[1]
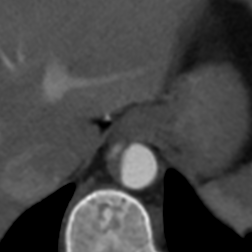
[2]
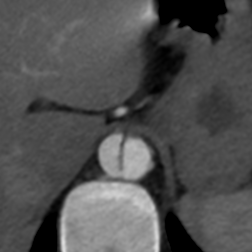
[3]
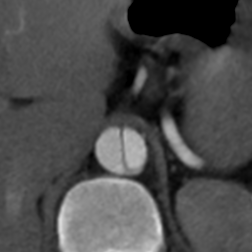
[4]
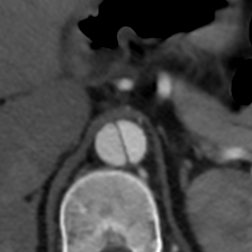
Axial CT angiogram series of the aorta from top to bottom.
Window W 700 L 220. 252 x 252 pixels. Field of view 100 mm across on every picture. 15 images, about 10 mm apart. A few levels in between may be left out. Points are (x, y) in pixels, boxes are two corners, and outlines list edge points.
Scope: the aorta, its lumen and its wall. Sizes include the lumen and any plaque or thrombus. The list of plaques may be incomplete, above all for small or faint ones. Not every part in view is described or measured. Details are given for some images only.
Image 4. Aorta (96, 121)-(145, 164): dissection, 20 x 18 mm. True lumen: (134, 141), along the left wall. False lumen: (109, 145), along the right wall, about 310 HU.
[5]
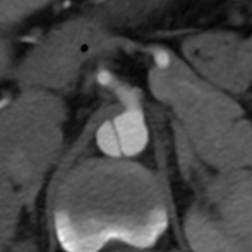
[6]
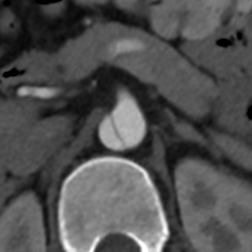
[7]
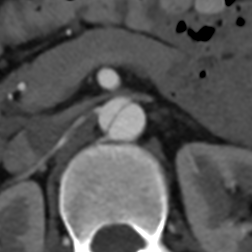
Image 7. Abdominal aorta (99, 97)-(144, 139): dissection, diameter about 18 mm. True lumen: (126, 123). False lumen: (112, 108), on the right anterior side, near 340 HU.
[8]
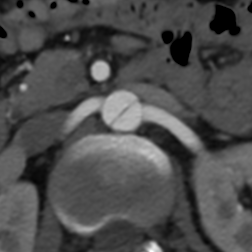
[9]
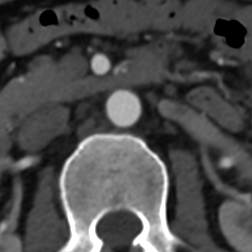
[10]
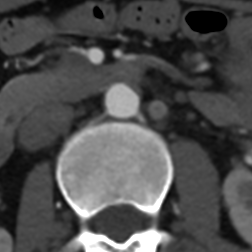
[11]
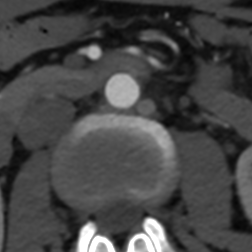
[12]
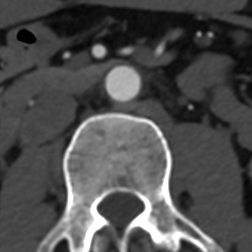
Image 8. Abdominal aorta (97, 91)-(155, 130): dissection, measuring 22 by 15 mm. True lumen: (133, 115), along the left posterior wall. False lumen: (112, 105), on the right anterior side, about 350 HU.
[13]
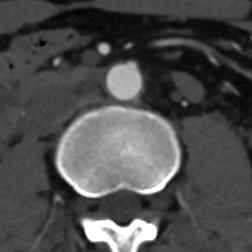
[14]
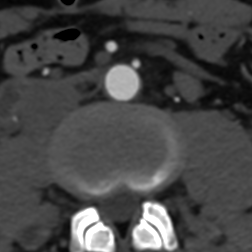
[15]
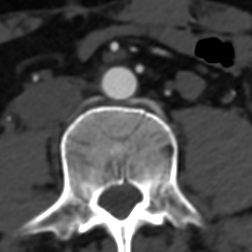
Image 15. Abdominal aorta (102, 69)-(135, 98): not aneurysmal, dissected or narrowed, about 13 mm across.
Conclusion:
Dissection of the aorta, seen from images 1 to 8, widest on image 3 (short axis about 18 mm).